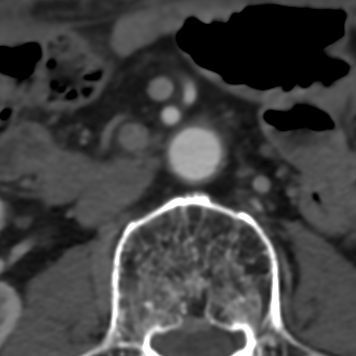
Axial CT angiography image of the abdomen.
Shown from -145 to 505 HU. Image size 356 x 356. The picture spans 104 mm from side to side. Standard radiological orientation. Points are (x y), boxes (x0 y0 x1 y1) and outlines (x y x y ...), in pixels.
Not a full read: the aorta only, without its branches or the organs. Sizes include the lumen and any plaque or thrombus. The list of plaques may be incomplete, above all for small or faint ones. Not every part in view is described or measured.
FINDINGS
Abdominal aorta outline (186 127 204 127 219 137 221 158 217 169 205 179 188 181 169 162 169 144): no aneurysm, dissection or stenosis, about 16 mm across. Contrast-filled lumen: about 280 HU.
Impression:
No aneurysm, dissection or stenosis here.